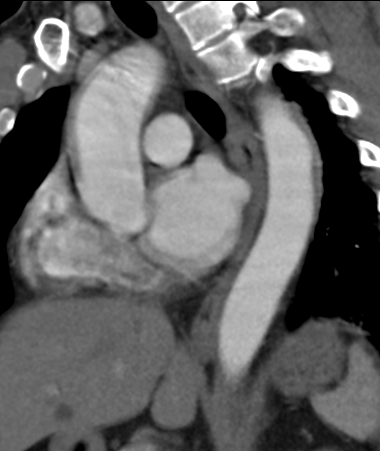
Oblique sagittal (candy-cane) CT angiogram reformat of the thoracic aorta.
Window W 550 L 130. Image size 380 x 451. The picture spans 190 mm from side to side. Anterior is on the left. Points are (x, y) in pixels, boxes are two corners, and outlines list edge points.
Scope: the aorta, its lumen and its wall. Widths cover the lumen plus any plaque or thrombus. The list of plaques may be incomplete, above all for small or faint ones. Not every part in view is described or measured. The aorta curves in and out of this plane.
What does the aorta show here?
Ascending aorta (75, 52)-(155, 205): not aneurysmal, dissected or narrowed, up to about 31 mm wide on this picture.
Descending aorta outline (275, 102) (302, 132) (308, 145) (311, 218) (299, 255) (280, 288) (251, 355) (241, 367) (232, 371) (220, 345) (222, 326) (230, 295) (268, 217) (270, 162) (263, 124) (265, 111) (267, 113) (268, 108) (274, 107): normal, greatest width here about 22 mm.